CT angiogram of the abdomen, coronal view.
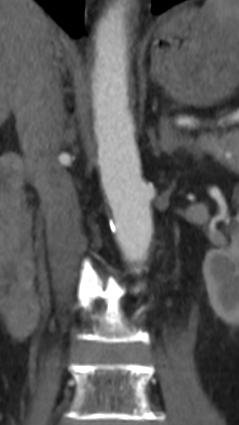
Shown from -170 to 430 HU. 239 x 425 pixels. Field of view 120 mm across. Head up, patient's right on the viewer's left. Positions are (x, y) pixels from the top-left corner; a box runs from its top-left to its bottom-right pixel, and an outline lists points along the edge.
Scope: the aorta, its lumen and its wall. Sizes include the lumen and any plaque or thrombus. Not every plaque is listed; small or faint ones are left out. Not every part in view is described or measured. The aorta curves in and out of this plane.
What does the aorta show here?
Aorta from the descending thoracic part to the abdominal part: outline (111, 11) (119, 11) (121, 20) (125, 78) (133, 80) (135, 92) (134, 108) (128, 112) (131, 135) (140, 181) (149, 195) (149, 243) (141, 260) (127, 257) (105, 211) (110, 202) (95, 130) (98, 39) (100, 26)
- finding: not aneurysmal, dissected or narrowed
- size: up to about 20 mm wide on this picture
- non-calcified plaque or thrombus: (108, 210); outline (128, 79) (133, 80) (135, 92) (134, 108) (131, 111) (128, 110) (126, 101) (126, 81)
- calcified plaque: (112, 226)